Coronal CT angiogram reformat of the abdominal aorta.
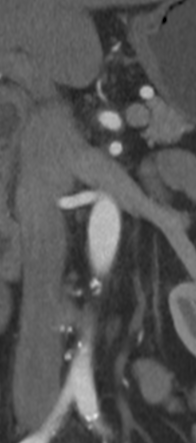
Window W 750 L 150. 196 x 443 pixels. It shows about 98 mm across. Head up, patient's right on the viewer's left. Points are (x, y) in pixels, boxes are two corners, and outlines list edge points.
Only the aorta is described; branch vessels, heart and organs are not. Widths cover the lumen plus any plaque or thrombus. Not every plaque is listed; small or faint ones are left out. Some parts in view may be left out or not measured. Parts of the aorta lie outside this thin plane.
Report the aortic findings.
Abdominal aorta (89, 196)-(119, 268): single lumen, without aneurysm or stenosis, greatest width here about 14 mm.
Abdominal aorta outline (79, 342) (85, 342) (87, 345) (89, 378) (95, 400) (76, 400) (75, 398) (61, 400) (72, 373) (72, 367) (80, 355): not aneurysmal, dissected or narrowed, greatest width here about 12 mm.